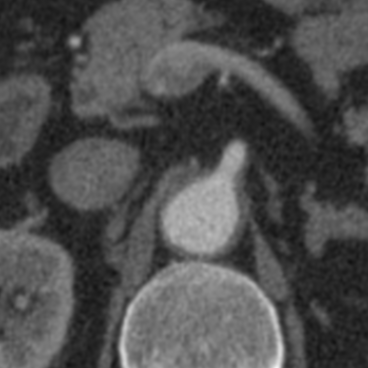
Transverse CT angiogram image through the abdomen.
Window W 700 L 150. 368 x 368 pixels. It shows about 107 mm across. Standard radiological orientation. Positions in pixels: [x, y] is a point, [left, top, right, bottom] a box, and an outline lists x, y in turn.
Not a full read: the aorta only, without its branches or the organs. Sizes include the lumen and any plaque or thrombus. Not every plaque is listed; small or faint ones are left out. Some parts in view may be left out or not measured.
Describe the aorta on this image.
Abdominal aorta: [163, 173, 238, 253]
- finding: single lumen, without aneurysm or stenosis
- size: 25 x 21 mm
- patent lumen: about 260 HU